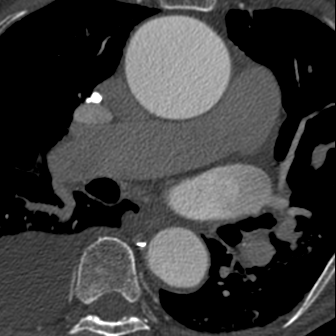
Transverse CT angiogram image through the chest.
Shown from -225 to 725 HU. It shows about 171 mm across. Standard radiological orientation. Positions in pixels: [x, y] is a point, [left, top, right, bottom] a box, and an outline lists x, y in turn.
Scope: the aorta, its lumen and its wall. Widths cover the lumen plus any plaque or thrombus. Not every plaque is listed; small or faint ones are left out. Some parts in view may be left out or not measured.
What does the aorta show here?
Ascending aorta outline [170, 15, 188, 16, 204, 23, 220, 37, 228, 52, 229, 78, 226, 89, 215, 104, 192, 117, 167, 118, 149, 112, 133, 95, 126, 78, 125, 57, 134, 34, 149, 20]: aneurysmal, 54 x 53 mm.
Descending thoracic aorta outline [169, 227, 183, 227, 192, 231, 206, 250, 206, 271, 195, 286, 176, 287, 168, 284, 146, 265, 149, 243, 160, 231]: mild dilatation, about 31 mm across. Contrast-filled lumen: about 340 HU.